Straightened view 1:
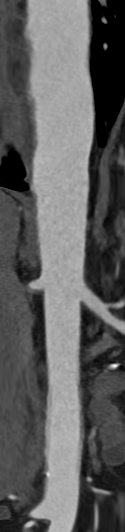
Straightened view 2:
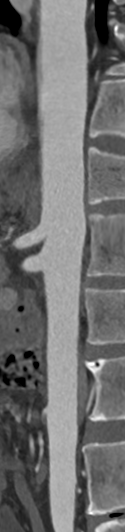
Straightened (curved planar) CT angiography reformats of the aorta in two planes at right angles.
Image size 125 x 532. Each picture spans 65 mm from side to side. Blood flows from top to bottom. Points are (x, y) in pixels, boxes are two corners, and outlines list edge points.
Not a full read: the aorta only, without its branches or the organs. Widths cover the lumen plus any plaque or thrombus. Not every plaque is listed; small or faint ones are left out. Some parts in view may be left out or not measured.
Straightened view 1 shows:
Aorta from the descending thoracic part to the abdominal part (26, 0)-(93, 531): mildly dilated in the descending part, up to about 31 mm wide on this picture.
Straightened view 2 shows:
Aorta from the descending thoracic part to the abdominal part (38, 0)-(87, 531): no aneurysm, dissection or stenosis, up to about 24 mm wide on this picture.
Summary:
Mild dilatation of the descending aorta.